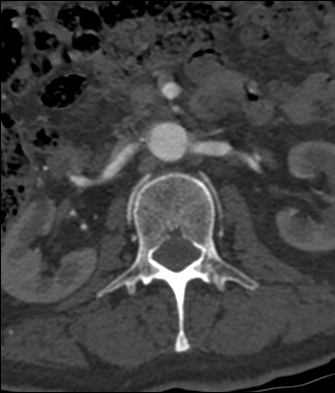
CT angiogram of the abdomen, axial slice.
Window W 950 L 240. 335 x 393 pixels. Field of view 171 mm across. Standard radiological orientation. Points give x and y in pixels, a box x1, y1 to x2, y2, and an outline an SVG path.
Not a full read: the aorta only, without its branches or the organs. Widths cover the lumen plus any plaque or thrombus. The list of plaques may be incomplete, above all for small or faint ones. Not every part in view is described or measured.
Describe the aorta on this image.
Abdominal aorta: x1=143 y1=122 x2=193 y2=161
- finding: no aneurysm, dissection or stenosis
- size: measuring 25 by 20 mm